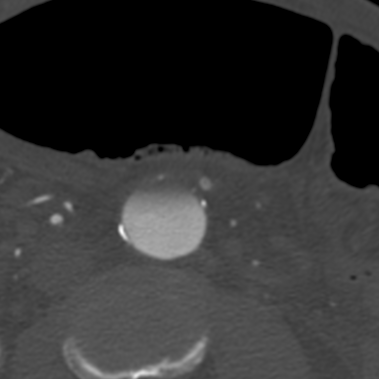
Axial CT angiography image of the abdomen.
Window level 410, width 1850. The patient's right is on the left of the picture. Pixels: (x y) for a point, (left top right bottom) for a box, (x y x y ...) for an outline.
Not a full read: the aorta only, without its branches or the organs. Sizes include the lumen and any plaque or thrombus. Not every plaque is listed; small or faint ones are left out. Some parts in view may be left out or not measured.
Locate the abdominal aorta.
(119 177 207 261).
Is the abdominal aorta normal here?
No dissection or stenosis seen.
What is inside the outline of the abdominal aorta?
Contrast-filled lumen: outline (145 195 205 200 205 231 195 249 172 259 158 259 135 247 128 223 123 219 123 207 131 197), about 630 HU. Non-calcified wall material: outline (153 177 179 179 189 186 192 195 178 198 135 196 137 186), along the anterior wall, near 100 HU. Wall calcification: (121 230), on the right side.